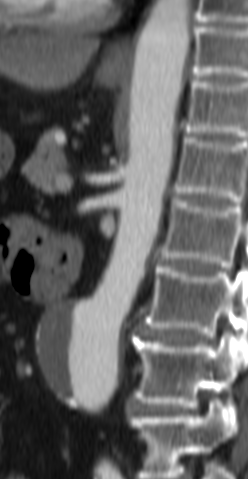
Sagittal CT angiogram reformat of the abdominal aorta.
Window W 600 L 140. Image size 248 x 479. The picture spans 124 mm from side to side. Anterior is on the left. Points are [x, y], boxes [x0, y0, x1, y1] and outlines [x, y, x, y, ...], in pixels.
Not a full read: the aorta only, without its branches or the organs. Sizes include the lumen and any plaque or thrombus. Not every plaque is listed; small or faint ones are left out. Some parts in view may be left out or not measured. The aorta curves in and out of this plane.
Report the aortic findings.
Aorta from the descending thoracic part to the abdominal part outline [153, 0, 190, 0, 188, 50, 170, 135, 172, 173, 165, 180, 156, 232, 133, 295, 95, 296, 112, 261, 119, 231, 122, 210, 116, 198, 124, 181, 118, 178, 118, 167, 123, 157, 130, 155, 128, 125, 132, 82, 128, 75, 134, 68, 139, 22]: single lumen, without aneurysm or stenosis, greatest width here about 26 mm. Non-calcified wall material: outline [153, 0, 159, 1, 139, 34, 137, 31, 142, 14, 150, 4, 154, 3], about 30 HU.
Abdominal aorta outline [94, 296, 132, 297, 130, 308, 121, 319, 119, 337, 123, 353, 117, 383, 108, 402, 90, 411, 59, 398, 60, 394, 47, 383, 37, 353, 39, 337, 36, 332, 40, 331, 37, 328, 40, 319, 49, 308, 46, 304, 85, 302]: aneurysm, greatest width here about 41 mm. Patent lumen: outline [94, 296, 130, 297, 131, 299, 129, 308, 118, 327, 117, 373, 114, 388, 106, 401, 97, 408, 87, 408, 81, 406, 74, 396, 69, 370, 69, 348, 72, 341, 74, 309, 79, 302, 85, 302]. Non-calcified wall material: [55, 338].